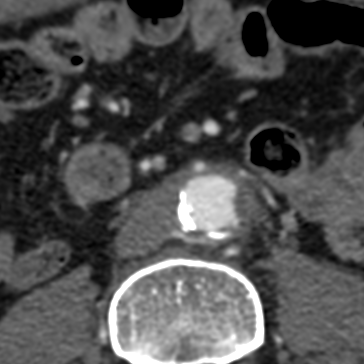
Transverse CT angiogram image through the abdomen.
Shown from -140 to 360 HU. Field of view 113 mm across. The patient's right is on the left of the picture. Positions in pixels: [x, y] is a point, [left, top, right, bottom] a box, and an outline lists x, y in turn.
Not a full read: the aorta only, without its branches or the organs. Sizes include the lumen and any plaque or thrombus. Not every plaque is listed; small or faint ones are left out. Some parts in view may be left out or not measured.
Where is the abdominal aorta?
[164, 167, 245, 240].
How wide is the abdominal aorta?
26 x 23 mm.
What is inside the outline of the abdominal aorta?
Patent lumen: [213, 199], taking 45% of the vessel's area. Non-calcified plaque or thrombus: [171, 190], on the right anterior side. Calcified plaque: [185, 219], along the right posterior wall.
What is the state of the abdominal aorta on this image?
Wall thickened by plaque or thrombus, with at most mild narrowing of the lumen.